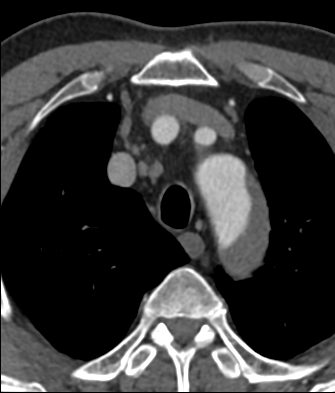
Transverse CT angiogram image through the upper chest.
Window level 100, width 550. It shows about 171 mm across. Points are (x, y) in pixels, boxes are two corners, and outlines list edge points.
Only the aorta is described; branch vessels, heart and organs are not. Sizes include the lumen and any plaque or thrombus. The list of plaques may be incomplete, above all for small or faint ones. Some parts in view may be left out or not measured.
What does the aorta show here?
Aortic arch (197, 155)-(268, 279): non-enhancing thickening of the wall, cut lengthwise, about 28 mm wide. Patent lumen: outline (217, 155) (235, 157) (243, 164) (244, 186) (251, 202) (243, 229) (225, 247) (219, 241) (214, 217) (197, 180) (199, 165) (205, 159), 55% of the cross-section. Wall thickening: (244, 253), about 40 HU.